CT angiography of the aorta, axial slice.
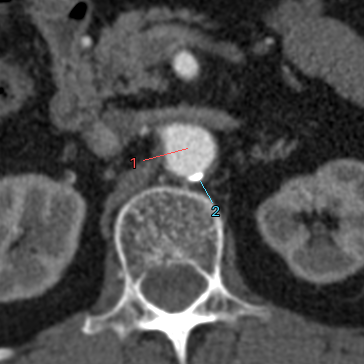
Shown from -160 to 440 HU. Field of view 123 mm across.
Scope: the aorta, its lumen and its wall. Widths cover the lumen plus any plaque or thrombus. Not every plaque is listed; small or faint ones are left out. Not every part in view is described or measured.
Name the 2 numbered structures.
1. Lumen of the aorta.
2. Calcified plaque in the aorta.
No aneurysm, dissection or stenosis here. Atherosclerosis, with calcified plaque.